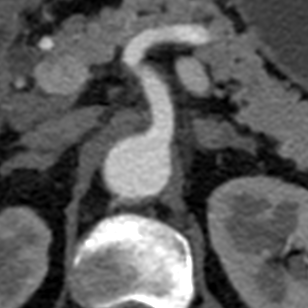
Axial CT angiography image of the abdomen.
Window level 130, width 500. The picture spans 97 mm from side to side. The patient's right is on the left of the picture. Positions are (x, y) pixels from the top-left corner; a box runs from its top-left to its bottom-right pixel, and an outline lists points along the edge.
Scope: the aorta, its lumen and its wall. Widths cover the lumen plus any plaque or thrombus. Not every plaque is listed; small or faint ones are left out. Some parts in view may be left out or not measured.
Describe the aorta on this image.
[{"segment": "abdominal aorta", "location": "(105, 135)-(170, 198)", "finding": "single lumen, without aneurysm or stenosis", "size": "diameter about 20 mm", "patent lumen": "near 250 HU"}]